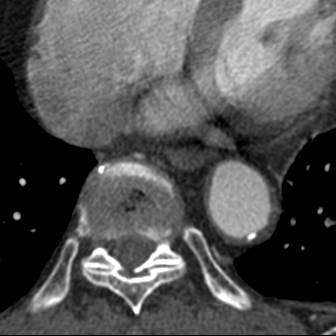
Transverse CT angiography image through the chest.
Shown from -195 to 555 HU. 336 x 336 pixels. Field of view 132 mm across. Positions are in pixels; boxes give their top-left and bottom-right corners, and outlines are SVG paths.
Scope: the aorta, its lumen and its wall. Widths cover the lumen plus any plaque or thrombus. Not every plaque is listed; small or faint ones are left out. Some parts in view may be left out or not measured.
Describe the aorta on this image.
Descending thoracic aorta x1=204 y1=161 x2=278 y2=245: single lumen, without aneurysm or stenosis, about 28 mm wide, cut at a slant. Patent lumen: outline M226 162H239L257 173L267 190L269 212L266 224L243 236L228 235L221 230L209 209L212 178L217 168Z. Non-calcified wall material: (x=272, y=216), along the left wall, about 30 HU. Wall calcification: (x=251, y=236), along the posterior wall.